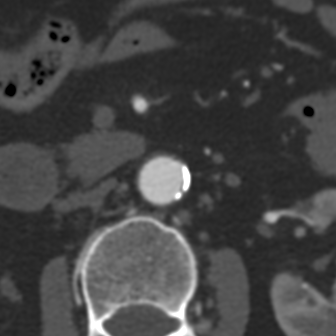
CT angiogram of the abdomen, axial slice.
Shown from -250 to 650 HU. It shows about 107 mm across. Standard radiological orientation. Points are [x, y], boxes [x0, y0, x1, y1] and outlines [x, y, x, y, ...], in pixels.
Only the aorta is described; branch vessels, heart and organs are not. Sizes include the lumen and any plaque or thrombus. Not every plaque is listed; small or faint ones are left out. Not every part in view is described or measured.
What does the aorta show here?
Abdominal aorta outline [154, 151, 176, 153, 190, 169, 192, 188, 181, 199, 153, 203, 138, 188, 142, 163]: no aneurysm, dissection or stenosis, diameter about 17 mm. Lumen: [159, 179]. Wall calcification: [186, 175], along the left wall.